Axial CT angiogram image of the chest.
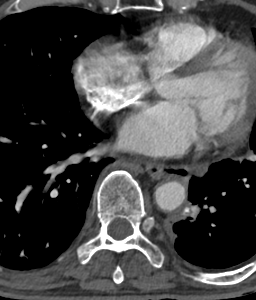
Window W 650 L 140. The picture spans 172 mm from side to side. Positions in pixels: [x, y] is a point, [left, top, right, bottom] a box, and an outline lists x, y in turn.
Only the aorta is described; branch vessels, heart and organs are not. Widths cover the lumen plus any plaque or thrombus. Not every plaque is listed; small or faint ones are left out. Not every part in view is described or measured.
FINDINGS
Descending thoracic aorta [156, 183, 183, 208]: not aneurysmal, dissected or narrowed, 20 x 17 mm.
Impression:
No aneurysm, dissection or stenosis here.